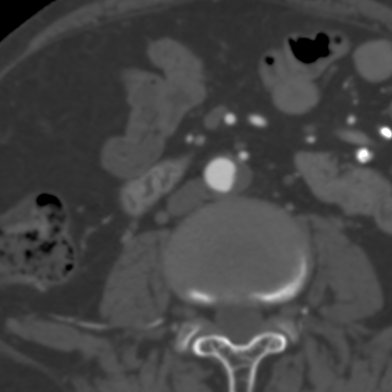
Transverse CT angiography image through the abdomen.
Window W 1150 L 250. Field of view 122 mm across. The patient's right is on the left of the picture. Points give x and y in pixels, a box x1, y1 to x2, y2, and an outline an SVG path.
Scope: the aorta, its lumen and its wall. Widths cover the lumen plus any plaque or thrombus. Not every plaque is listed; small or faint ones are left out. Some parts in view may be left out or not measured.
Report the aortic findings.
[{"segment": "abdominal aorta", "location": "x1=205 y1=156 x2=249 y2=192", "finding": "thickened wall, lumen only mildly narrowed", "size": "measuring 15 by 12 mm", "contrast-filled lumen": "outline M216 158L231 160L236 170L232 187L225 192L214 190L205 181V169Z, 60% of the cross-section", "non-calcified plaque or thrombus": "outline M233 156H240L249 167V185L240 192L231 189L237 170Z, along the left wall"}]